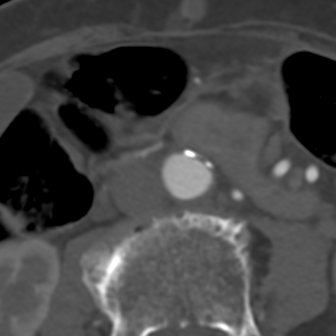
CT angiography of the abdomen, axial slice.
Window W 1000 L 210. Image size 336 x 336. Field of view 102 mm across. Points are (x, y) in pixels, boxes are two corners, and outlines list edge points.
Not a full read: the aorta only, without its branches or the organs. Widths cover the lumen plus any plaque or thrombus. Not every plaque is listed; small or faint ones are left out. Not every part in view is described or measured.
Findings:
Abdominal aorta (165, 150)-(208, 196): not aneurysmal, dissected or narrowed, measuring 14 by 13 mm. Contrast-filled lumen: about 360 HU. Wall calcification: (189, 153), on the anterior side.
IMPRESSION
No aneurysm, dissection or stenosis here. Atherosclerosis, with aortic wall calcification.